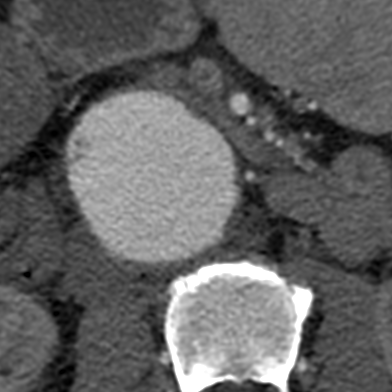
Transverse CT angiogram image through the abdomen.
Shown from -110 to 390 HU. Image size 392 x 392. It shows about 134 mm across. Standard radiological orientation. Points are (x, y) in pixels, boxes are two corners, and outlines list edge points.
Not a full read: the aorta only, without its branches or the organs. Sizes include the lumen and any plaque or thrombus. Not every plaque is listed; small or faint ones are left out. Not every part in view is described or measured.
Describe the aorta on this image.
Abdominal aorta: (65, 86)-(239, 264)
- finding: aneurysmal dilatation
- size: measuring 64 by 56 mm
- non-calcified wall material: outline (70, 194) (80, 200) (91, 231) (81, 224), on the right posterior side